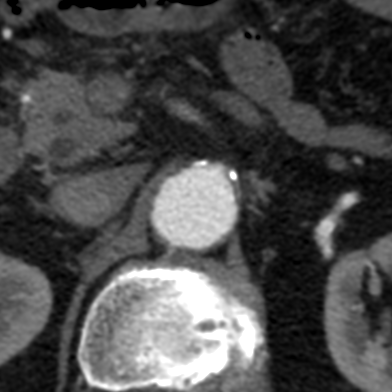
Transverse CT angiogram image through the abdomen.
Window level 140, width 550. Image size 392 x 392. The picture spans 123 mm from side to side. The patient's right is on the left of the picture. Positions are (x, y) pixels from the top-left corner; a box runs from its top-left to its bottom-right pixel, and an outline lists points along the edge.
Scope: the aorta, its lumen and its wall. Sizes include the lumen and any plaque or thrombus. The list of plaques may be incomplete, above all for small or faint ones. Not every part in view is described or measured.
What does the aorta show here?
Abdominal aorta (153, 160)-(236, 246): mild dilatation, measuring 29 by 24 mm. Wall calcification: (233, 175), along the left anterior wall.